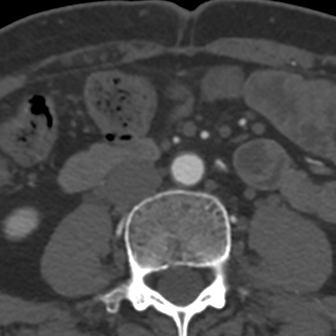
Transverse CT angiogram image through the abdomen.
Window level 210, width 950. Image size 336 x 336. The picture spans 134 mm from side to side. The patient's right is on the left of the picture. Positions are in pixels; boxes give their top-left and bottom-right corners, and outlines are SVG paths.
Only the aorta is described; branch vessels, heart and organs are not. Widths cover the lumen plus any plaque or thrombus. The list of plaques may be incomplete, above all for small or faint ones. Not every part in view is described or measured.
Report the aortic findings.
Abdominal aorta x1=173 y1=156 x2=201 y2=182: no aneurysm, dissection or stenosis, about 11 mm across.